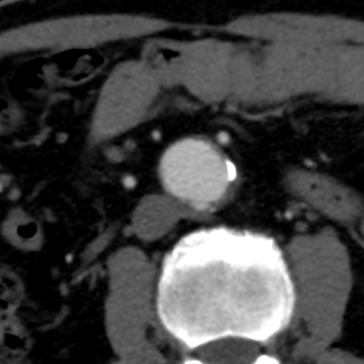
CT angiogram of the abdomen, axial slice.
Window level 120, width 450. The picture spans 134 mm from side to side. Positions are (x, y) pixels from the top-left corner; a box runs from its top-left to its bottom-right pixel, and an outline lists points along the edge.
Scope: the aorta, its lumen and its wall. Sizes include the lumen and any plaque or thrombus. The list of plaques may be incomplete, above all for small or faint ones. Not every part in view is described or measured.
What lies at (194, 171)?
Contrast-filled lumen of the abdominal aorta.
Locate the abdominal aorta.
(162, 133)-(239, 214).
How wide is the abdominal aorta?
About 29 mm across.
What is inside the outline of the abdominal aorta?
Contrast-filled lumen: outline (185, 139) (205, 142) (227, 160) (229, 183) (220, 198) (209, 201) (203, 207) (195, 207) (189, 199) (173, 194) (163, 181) (162, 159) (165, 152), about 200 HU. Non-calcified plaque or thrombus: (187, 203), on the right posterior side; outline (189, 133) (203, 133) (211, 137) (231, 157) (222, 158) (209, 143) (189, 138), on the anterior side; outline (228, 185) (238, 185) (239, 193) (226, 208) (213, 210) (211, 214) (194, 212) (194, 208) (203, 208) (209, 202) (220, 199), on the left posterior side. Wall calcification: (231, 168), on the left side.
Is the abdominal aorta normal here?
Mildly dilated; no dissection or stenosis.